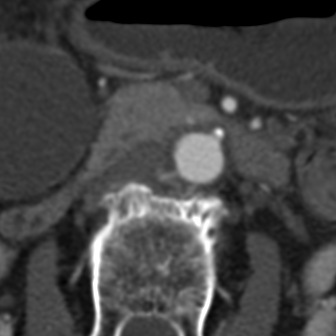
Transverse CT angiography image through the abdomen.
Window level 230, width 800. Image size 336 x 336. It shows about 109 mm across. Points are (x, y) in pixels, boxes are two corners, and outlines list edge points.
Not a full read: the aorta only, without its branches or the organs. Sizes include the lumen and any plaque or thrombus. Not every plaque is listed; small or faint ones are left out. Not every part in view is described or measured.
Aorta:
Abdominal aorta (176, 133)-(221, 180): not aneurysmal, dissected or narrowed, measuring 16 by 15 mm.
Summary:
No aneurysm, dissection or stenosis here.